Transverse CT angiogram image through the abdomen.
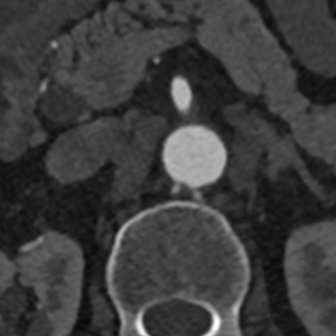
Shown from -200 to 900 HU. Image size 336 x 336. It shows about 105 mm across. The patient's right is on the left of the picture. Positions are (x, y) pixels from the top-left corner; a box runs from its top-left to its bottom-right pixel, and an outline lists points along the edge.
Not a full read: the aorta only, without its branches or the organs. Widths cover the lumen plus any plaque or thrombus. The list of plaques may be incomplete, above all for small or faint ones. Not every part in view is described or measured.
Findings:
Abdominal aorta (161, 123)-(227, 188): single lumen, without aneurysm or stenosis, diameter about 20 mm. Contrast-filled lumen: near 530 HU.
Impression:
No aneurysm, dissection or stenosis here.